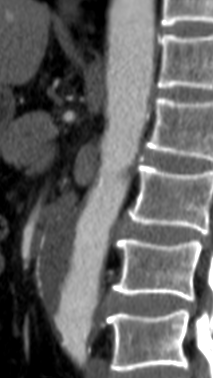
Sagittal CT angiogram reformat of the abdominal aorta.
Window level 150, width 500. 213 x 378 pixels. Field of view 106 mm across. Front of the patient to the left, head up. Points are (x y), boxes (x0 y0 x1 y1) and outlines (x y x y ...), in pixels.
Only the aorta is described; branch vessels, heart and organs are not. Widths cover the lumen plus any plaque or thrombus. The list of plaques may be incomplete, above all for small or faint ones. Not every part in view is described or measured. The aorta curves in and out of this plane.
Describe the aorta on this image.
Aorta from the descending thoracic part to the abdominal part outline (113 0 153 0 154 50 152 85 148 98 149 111 139 138 138 152 125 171 124 177 128 183 120 207 82 211 86 207 88 195 96 185 102 163 100 146 109 123 106 114 106 68 110 45 108 39 109 12): no aneurysm, dissection or stenosis, up to about 24 mm wide on this picture.
Abdominal aorta (34 210 118 353): aneurysmal dilatation, greatest width here about 34 mm. Contrast-filled lumen: outline (97 210 117 210 118 212 109 229 109 243 98 279 98 303 92 316 93 324 89 326 89 333 84 333 86 352 68 353 62 345 63 334 56 327 54 316 59 309 60 287 71 267 76 223 82 212 96 212). Non-calcified wall material: outline (62 218 76 218 77 221 70 267 59 287 58 309 51 325 44 300 40 297 45 292 40 288 43 280 35 273 40 271 39 246 51 225); outline (100 292 107 303 102 307 105 311 100 324 96 326 98 331 91 339 91 344 87 345 86 338 94 325 93 316 99 303).